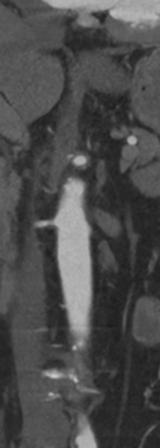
Coronal CT angiogram reformat of the abdominal aorta.
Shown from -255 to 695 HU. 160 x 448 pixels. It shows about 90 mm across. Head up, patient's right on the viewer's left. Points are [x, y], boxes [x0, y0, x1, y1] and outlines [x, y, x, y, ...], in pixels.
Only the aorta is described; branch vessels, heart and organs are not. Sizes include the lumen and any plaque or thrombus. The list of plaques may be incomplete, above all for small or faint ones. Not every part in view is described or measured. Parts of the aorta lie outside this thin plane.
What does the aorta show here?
Abdominal aorta: [53, 179, 91, 341]
- finding: no aneurysm, dissection or stenosis
- size: greatest width here about 17 mm